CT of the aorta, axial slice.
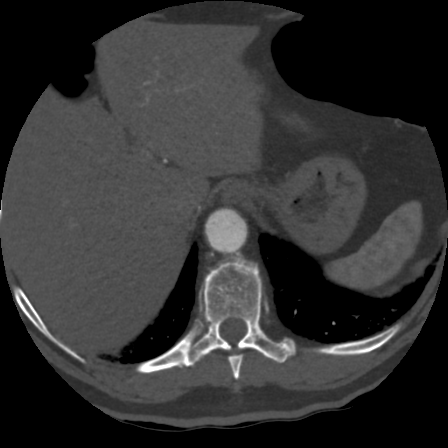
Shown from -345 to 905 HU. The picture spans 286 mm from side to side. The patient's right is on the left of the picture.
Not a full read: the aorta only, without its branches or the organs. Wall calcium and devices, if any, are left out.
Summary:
Arterial phase. The aortic blood measures about 430 HU. No aneurysm or dissection.